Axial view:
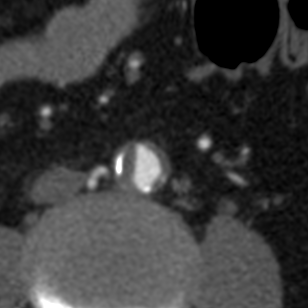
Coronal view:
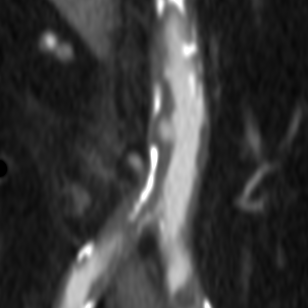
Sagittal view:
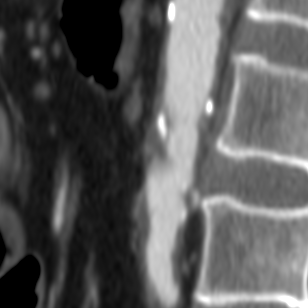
Enlarged CT angiography views of one spot on the aorta in three planes.
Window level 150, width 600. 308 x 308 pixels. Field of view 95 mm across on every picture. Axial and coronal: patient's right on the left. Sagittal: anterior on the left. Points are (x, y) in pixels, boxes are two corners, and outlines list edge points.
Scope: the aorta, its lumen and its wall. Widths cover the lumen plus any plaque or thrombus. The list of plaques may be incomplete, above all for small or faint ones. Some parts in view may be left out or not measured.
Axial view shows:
Abdominal aorta outline (133, 141) (153, 143) (169, 162) (164, 183) (149, 194) (125, 190) (113, 174) (115, 155): narrowed lumen (stenosis), about 17 mm across. Patent lumen: outline (138, 146) (158, 159) (160, 170) (151, 183) (137, 183) (133, 179), 30% of the cross-section, about 320 HU. Non-calcified wall material: outline (133, 142) (136, 159) (132, 179) (140, 191) (138, 194) (125, 190) (117, 180) (124, 172) (123, 149), on the right side; outline (144, 141) (164, 152) (169, 162) (168, 173) (161, 170) (159, 159) (144, 147), on the left anterior side. Calcified plaque: (118, 168), on the right side.
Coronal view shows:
Abdominal aorta outline (151, 72) (204, 72) (208, 151) (188, 221) (129, 220) (124, 214) (129, 201) (140, 195) (148, 172): luminal narrowing, up to about 18 mm wide on this picture. Patent lumen: (185, 136). Non-calcified wall material: (166, 112); (202, 148). Calcified plaque: (154, 157).
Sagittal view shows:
Abdominal aorta outline (169, 0) (233, 0) (225, 49) (220, 57) (218, 86) (156, 86): single lumen, without aneurysm or stenosis, greatest width here about 19 mm. Patent lumen: (194, 44). Non-calcified wall material: (162, 74); (223, 27). Calcified plaque: (171, 11).
Abdominal aorta outline (155, 87) (217, 87) (203, 133) (203, 146) (199, 148) (188, 223) (179, 236) (140, 236) (139, 225) (135, 223) (146, 132) (156, 106): stenosis, up to about 17 mm wide on this picture. Patent lumen: (181, 144). Non-calcified wall material: (142, 218); (155, 152). Calcified plaque: (161, 123); (209, 106).
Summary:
Stenosis of the abdominal aorta. Calcified plaque and non-calcified plaque or thrombus.